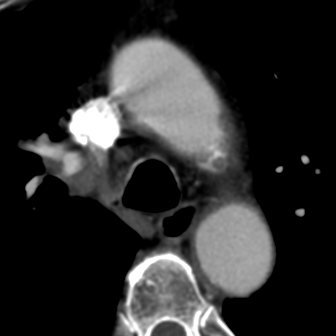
Axial CT angiography image of the chest.
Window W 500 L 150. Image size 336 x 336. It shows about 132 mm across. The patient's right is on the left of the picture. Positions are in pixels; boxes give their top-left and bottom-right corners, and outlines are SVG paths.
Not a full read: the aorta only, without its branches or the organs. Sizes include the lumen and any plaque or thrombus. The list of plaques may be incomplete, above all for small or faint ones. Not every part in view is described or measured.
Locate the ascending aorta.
x1=111 y1=39 x2=225 y2=167.
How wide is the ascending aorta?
Seen along its length, about 30 mm in width.
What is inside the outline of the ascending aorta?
Lumen: about 220 HU.
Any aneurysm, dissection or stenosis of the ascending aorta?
No aneurysm, dissection or stenosis.
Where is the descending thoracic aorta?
x1=197 y1=205 x2=271 y2=293.
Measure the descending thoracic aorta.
About 29 mm wide, cut at a slant.
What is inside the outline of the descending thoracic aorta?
Lumen: about 210 HU.
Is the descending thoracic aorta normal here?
Single lumen, without aneurysm or stenosis.